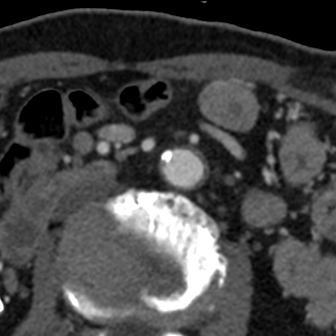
Transverse CT angiography image through the abdomen.
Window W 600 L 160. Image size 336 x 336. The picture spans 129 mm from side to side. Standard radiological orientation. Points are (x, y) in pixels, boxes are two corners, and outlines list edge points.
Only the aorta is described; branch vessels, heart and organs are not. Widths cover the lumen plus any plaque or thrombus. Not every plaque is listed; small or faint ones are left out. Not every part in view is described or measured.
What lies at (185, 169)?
Patent lumen of the abdominal aorta.
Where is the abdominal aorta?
(162, 150)-(204, 186).
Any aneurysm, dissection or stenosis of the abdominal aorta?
No aneurysm, dissection or stenosis.
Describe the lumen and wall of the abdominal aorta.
Patent lumen: outline (174, 150) (186, 150) (201, 163) (201, 175) (192, 184) (174, 184) (163, 170) (162, 163) (174, 159), near 260 HU. Calcified plaque: (168, 156), on the right anterior side.
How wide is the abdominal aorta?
Measuring 17 by 14 mm.